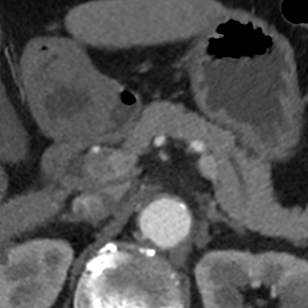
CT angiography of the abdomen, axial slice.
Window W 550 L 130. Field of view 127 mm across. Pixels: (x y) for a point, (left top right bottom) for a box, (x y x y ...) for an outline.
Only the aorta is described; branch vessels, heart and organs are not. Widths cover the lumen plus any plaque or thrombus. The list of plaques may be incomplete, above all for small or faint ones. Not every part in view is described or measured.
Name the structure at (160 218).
Lumen of the abdominal aorta.
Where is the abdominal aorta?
Outline (158 200 181 203 189 216 187 232 168 251 150 248 138 235 143 211).
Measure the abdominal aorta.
23 x 20 mm.
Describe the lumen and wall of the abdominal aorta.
Lumen: near 280 HU. Non-calcified plaque or thrombus: (149 242), along the right posterior wall.
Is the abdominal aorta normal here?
Not aneurysmal, dissected or narrowed.